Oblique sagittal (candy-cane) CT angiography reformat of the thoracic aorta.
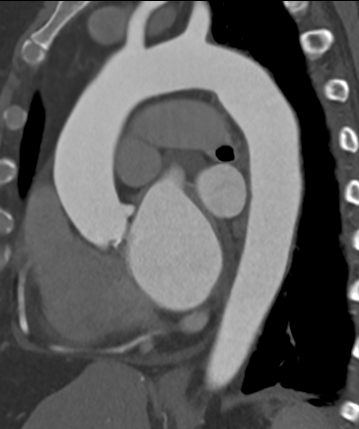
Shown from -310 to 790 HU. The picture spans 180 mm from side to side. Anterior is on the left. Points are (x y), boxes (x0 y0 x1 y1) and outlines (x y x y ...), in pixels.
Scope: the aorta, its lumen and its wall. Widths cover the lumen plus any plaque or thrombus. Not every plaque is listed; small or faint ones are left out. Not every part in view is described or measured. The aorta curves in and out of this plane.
Findings:
Proximal ascending aorta (76 226 136 253): unremarkable, cut off-center by this plane.
Aorta from the ascending part to the descending thoracic part (54 28 301 388): not aneurysmal, dissected or narrowed, up to about 30 mm wide on this picture.
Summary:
No aneurysm, dissection or stenosis here.